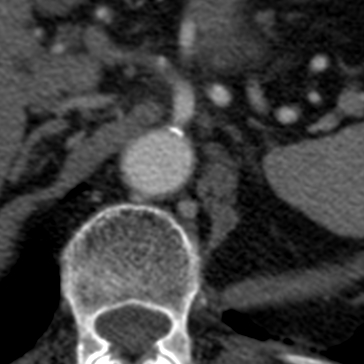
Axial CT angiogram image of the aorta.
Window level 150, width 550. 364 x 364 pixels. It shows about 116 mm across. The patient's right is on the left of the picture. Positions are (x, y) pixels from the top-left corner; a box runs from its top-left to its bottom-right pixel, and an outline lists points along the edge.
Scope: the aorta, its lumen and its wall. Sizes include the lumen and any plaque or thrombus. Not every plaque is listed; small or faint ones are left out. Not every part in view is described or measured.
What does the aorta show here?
Aorta outline (168, 130) (177, 130) (190, 150) (188, 174) (175, 188) (164, 192) (136, 188) (125, 170) (127, 150) (147, 134): not aneurysmal, dissected or narrowed, 22 x 19 mm. Calcified plaque: (175, 130), along the left anterior wall.